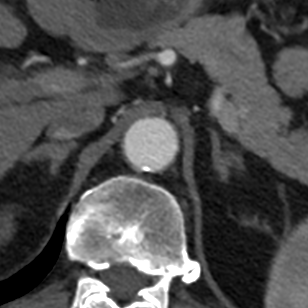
CT angiography of the aorta, axial slice.
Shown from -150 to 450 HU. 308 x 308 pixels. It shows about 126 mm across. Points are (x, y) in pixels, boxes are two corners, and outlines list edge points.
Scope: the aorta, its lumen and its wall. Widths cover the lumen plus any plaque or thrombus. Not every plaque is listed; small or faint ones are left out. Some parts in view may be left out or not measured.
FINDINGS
Aorta (124, 118)-(177, 174): not aneurysmal, dissected or narrowed, about 23 mm across. Patent lumen: near 270 HU. Calcified plaque: (146, 169), on the posterior side.
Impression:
No aneurysm, dissection or stenosis here. Atherosclerosis, with aortic wall calcification.